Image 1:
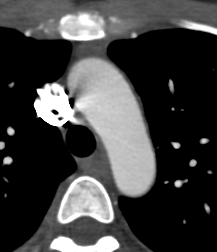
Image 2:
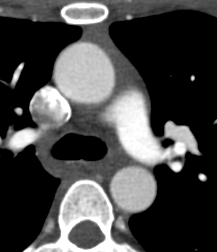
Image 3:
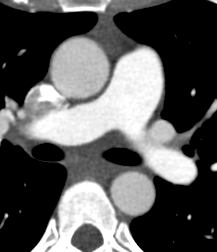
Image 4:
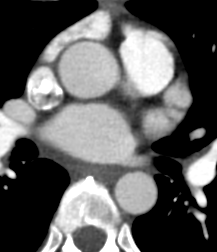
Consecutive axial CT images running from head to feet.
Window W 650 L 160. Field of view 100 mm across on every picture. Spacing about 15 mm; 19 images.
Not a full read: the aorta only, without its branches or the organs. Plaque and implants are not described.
Images 1-4 pass through the ascending aorta, aortic arch and descending thoracic aorta.
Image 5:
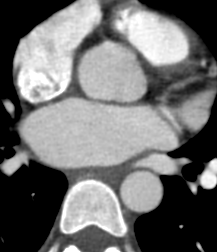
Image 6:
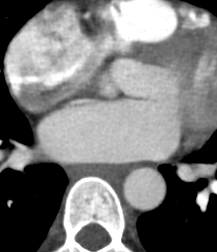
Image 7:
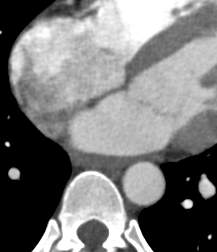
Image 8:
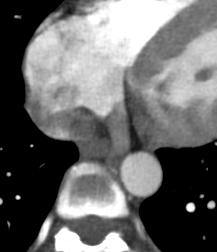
Images 5 to 8: proximal ascending aorta and descending thoracic aorta.
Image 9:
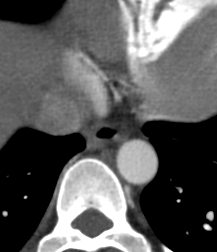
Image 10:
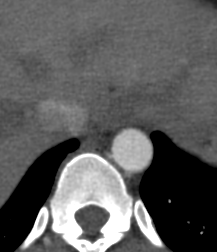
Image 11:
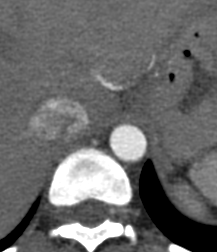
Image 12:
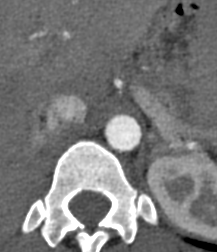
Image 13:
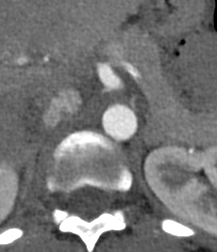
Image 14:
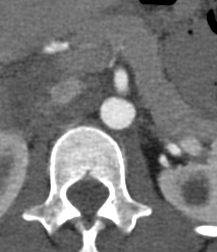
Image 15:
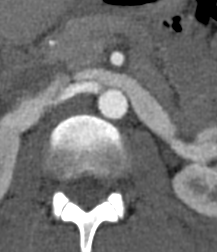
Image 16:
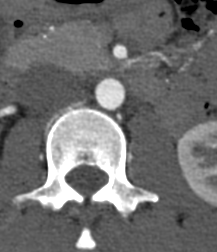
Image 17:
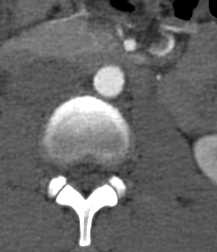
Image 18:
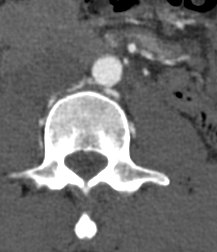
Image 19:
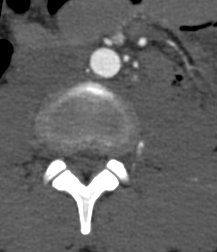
Images 17 to 19: abdominal aorta and aortic bifurcation.
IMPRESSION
Contrast-enhanced, arterial phase. The aortic blood measures about 330 HU. Normal aorta; the patient is younger than 30.